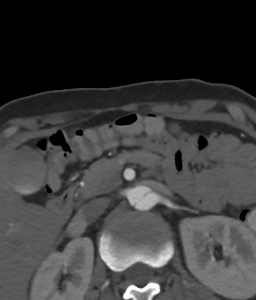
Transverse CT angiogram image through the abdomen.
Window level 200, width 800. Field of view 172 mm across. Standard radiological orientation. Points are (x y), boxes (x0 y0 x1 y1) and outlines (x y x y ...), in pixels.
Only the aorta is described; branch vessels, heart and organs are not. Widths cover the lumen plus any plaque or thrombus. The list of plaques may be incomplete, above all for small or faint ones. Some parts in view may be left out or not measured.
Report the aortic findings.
Abdominal aorta: (127 186 158 209)
- finding: dissection, with two lumens
- size: measuring 21 by 16 mm
- true lumen: outline (149 191 154 192 158 196 158 200 147 209 136 208 136 200), along the left posterior wall
- false lumen: outline (136 187 147 187 148 191 137 198 135 203 132 204 129 195), on the right anterior side, about 350 HU